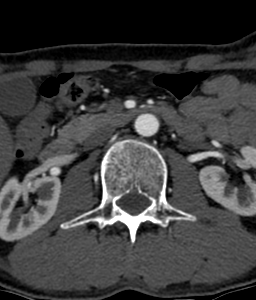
CT angiography of the abdomen, axial slice.
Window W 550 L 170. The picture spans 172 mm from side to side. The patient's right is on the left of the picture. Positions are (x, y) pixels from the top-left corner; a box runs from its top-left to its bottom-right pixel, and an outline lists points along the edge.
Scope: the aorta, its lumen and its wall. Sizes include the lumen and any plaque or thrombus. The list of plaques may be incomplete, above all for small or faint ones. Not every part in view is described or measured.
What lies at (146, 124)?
Contrast-filled lumen of the abdominal aorta.
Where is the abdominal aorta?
Outline (146, 113) (152, 114) (158, 120) (158, 128) (153, 134) (142, 136) (136, 131) (135, 120) (139, 115).
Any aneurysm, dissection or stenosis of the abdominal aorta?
Not aneurysmal, dissected or narrowed.
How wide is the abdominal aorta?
16 x 16 mm.
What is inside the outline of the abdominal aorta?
Contrast-filled lumen: about 320 HU.